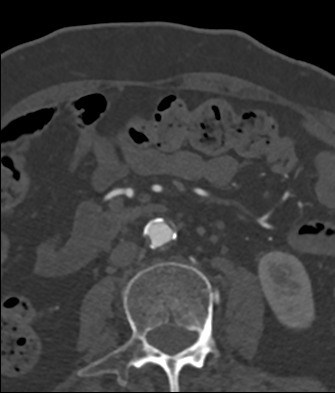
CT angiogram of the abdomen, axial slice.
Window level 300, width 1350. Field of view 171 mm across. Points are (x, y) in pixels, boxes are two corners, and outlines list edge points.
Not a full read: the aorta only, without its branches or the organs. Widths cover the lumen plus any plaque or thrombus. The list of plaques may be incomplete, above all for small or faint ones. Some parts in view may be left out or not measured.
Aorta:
Abdominal aorta outline (156, 217) (170, 221) (177, 229) (176, 239) (168, 241) (163, 248) (152, 248) (144, 236) (145, 226): no aneurysm, dissection or stenosis, diameter about 16 mm. Calcified plaque: (152, 246), along the right posterior wall; (159, 220), on the right anterior side; (174, 236), on the left side.
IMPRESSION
No aneurysm, dissection or stenosis here. Atherosclerosis, with aortic wall calcification.